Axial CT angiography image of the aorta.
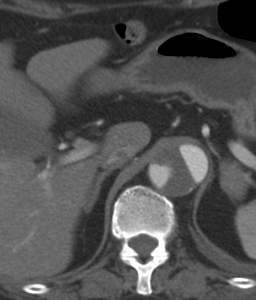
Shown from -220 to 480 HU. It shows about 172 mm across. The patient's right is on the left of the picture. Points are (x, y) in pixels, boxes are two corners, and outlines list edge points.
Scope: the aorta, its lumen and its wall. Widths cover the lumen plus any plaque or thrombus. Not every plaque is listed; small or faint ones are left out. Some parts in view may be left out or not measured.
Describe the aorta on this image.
Aorta (149, 138)-(207, 194): dissection, 39 x 38 mm. True lumen: outline (183, 145) (194, 146) (200, 149) (205, 156) (207, 162) (206, 172) (199, 181) (196, 181) (193, 177) (181, 153) (180, 147), along the left wall. False lumen: (159, 175), on the right posterior side, about 240 HU. Non-calcified wall material: outline (173, 138) (181, 138) (193, 143) (183, 144) (179, 147) (179, 150) (192, 177) (199, 183) (192, 190) (181, 194) (169, 193) (160, 188) (170, 174) (169, 169) (165, 165) (149, 164) (151, 155) (156, 147) (162, 142), about 30 HU.